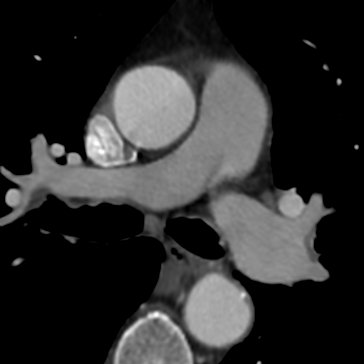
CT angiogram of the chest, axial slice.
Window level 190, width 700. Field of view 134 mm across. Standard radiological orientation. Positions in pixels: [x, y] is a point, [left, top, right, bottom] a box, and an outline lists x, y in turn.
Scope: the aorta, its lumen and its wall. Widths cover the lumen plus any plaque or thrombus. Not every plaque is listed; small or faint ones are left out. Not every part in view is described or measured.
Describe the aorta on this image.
[{"segment": "proximal ascending aorta", "location": "[114, 68, 192, 146]", "finding": "not aneurysmal, dissected or narrowed", "size": "about 30 mm across"},
{"segment": "descending aorta", "location": "[186, 274, 252, 344]", "finding": "single lumen, without aneurysm or stenosis", "size": "about 25 mm across"}]